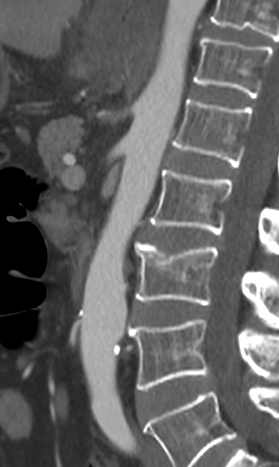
Sagittal CT angiography reformat of the abdominal aorta.
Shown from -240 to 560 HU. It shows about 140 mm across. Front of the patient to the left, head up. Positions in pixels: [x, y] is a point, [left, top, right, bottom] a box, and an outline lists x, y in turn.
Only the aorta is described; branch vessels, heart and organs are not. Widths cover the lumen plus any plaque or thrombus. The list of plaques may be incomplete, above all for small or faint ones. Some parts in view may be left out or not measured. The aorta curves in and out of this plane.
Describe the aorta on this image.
Aorta from the descending thoracic part to the abdominal part outline [170, 0, 204, 1, 190, 28, 178, 104, 152, 188, 122, 250, 126, 311, 113, 370, 121, 414, 94, 414, 82, 351, 83, 318, 76, 310, 83, 309, 91, 265, 118, 198, 134, 105, 161, 63]: no aneurysm, dissection or stenosis, up to about 21 mm wide on this picture. Calcified plaque: [81, 311]; [117, 349].
Left iliac artery outline [95, 415, 122, 415, 127, 427, 123, 433, 129, 436, 113, 441, 99, 424]: no aneurysm, dissection or stenosis.